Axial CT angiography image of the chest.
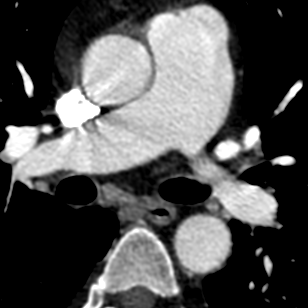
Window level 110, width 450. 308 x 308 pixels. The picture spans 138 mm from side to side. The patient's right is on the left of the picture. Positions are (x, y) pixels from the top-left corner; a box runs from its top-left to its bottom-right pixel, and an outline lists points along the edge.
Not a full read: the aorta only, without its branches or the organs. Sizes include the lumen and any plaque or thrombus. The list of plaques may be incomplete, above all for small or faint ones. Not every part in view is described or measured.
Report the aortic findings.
Ascending aorta outline (109, 35) (118, 35) (139, 43) (150, 58) (150, 73) (142, 90) (124, 102) (101, 103) (83, 85) (83, 66) (88, 52) (97, 41): no aneurysm, dissection or stenosis, 32 x 30 mm.
Descending thoracic aorta outline (196, 216) (218, 219) (227, 231) (226, 254) (206, 271) (194, 271) (185, 265) (176, 248) (178, 231) (189, 219): normal, about 24 mm across. Patent lumen: near 240 HU.